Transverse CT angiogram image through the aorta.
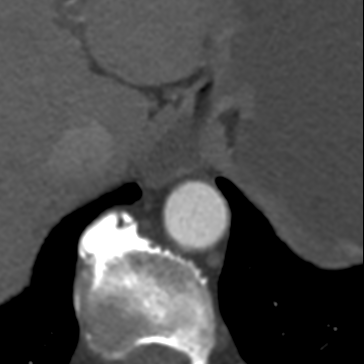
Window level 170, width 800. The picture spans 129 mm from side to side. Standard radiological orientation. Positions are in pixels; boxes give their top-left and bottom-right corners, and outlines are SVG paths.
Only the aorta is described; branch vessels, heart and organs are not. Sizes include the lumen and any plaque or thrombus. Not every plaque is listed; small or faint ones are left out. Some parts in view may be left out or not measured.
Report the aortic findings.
Aorta outline M186 185H203L211 189L225 210L223 227L203 245L182 243L167 224L169 200Z: not aneurysmal, dissected or narrowed, 22 x 21 mm.